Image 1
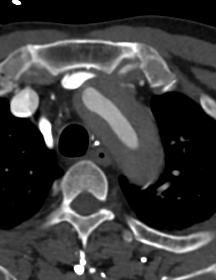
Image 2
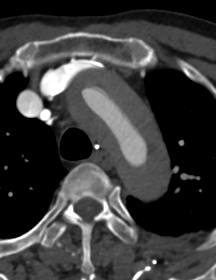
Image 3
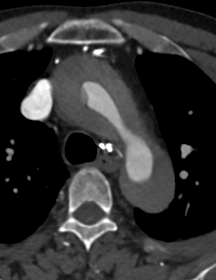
CT angiography of the aorta, axial stack going downward.
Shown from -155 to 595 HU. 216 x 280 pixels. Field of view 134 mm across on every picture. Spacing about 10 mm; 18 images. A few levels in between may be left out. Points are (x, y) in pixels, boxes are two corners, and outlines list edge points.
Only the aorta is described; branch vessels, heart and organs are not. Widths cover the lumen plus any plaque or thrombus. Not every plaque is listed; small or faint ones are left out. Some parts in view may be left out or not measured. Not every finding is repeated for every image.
Image 3. Aortic arch outline (83, 54) (92, 54) (98, 61) (105, 62) (116, 74) (129, 91) (145, 133) (170, 162) (173, 197) (160, 211) (145, 211) (130, 202) (122, 193) (120, 164) (126, 153) (124, 144) (115, 137) (101, 136) (75, 123) (59, 109) (52, 92) (51, 79) (54, 71) (67, 59): dissected, with a true and a false lumen, seen along its length, about 40 mm in width. True lumen: (138, 160). False lumen: (147, 194), about 80 HU.
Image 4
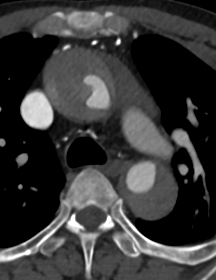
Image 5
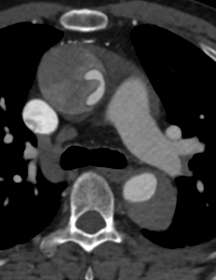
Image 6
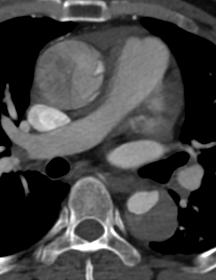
Image 5. Ascending aorta (38, 44)-(104, 113): dissection, about 42 mm across. True lumen: (96, 78), on the left side. False lumen: (61, 65), near 80 HU. Descending aorta (122, 169)-(176, 228): dissected, with a true and a false lumen, measuring 39 by 33 mm. True lumen: (140, 188), on the right anterior side. False lumen: (156, 211), along the left posterior wall, near 80 HU.
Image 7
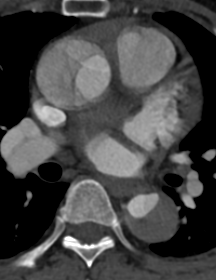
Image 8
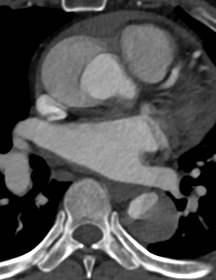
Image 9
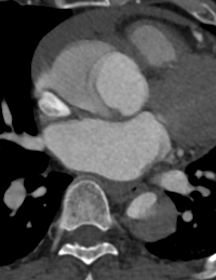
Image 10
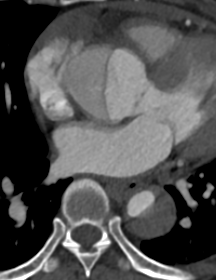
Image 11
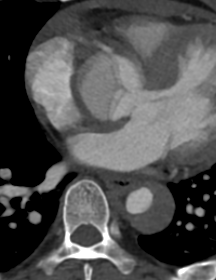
Image 8. Descending aorta (126, 192)-(177, 241): dissected, with a true and a false lumen, 32 x 31 mm. True lumen: (139, 206), along the right anterior wall. False lumen: (158, 223), about 80 HU.
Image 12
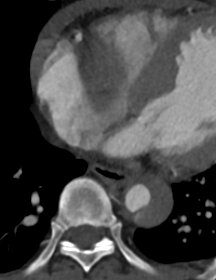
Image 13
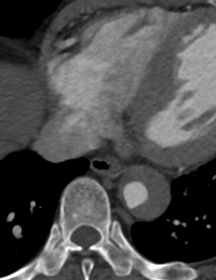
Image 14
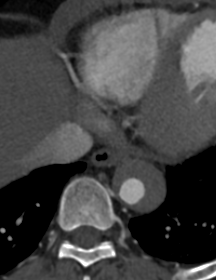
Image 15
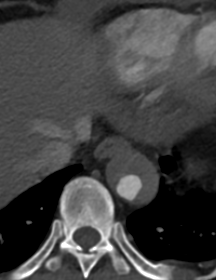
Image 13. Descending aorta (120, 166)-(170, 218): dissection, with two lumens, diameter about 32 mm. True lumen: (135, 193), on the right side. False lumen: (158, 193), nearly circumferential, near 70 HU.
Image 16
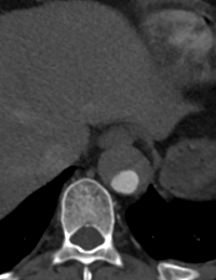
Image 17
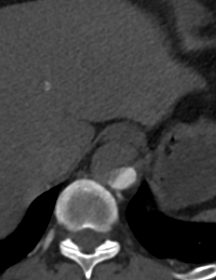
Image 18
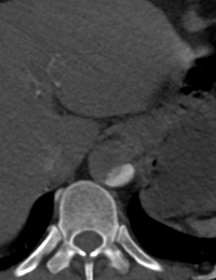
Image 16. Aorta (99, 146)-(150, 194): dissected, with a true and a false lumen, 34 x 29 mm. True lumen: (126, 181), on the posterior side. False lumen: (120, 159), around most of the circumference, near 60 HU.
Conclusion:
Dissection of the ascending aorta, aortic arch and descending aorta, seen from images 1 to 18, widest on image 5 (short axis about 41 mm). The ascending aorta is involved: Stanford type A.